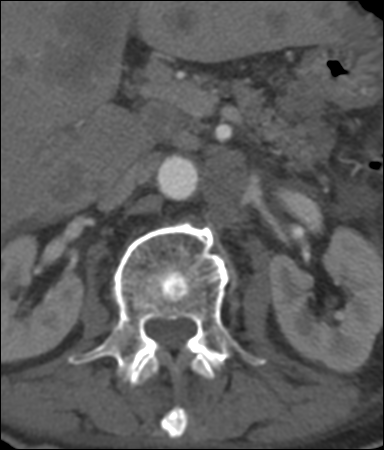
Axial CT angiography image of the abdomen.
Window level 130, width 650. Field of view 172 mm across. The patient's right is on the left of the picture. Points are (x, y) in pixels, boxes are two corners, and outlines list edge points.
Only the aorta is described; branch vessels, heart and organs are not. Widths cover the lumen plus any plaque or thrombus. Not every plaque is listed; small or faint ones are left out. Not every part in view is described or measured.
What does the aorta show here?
Abdominal aorta (159, 158)-(195, 197): no aneurysm, dissection or stenosis, diameter about 17 mm. Lumen: near 250 HU.